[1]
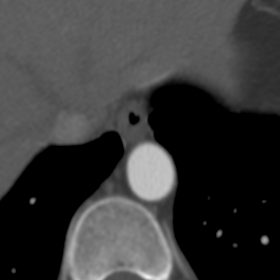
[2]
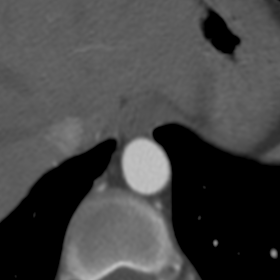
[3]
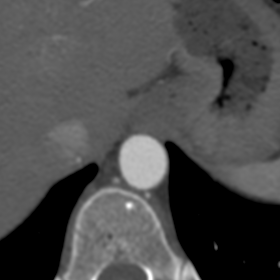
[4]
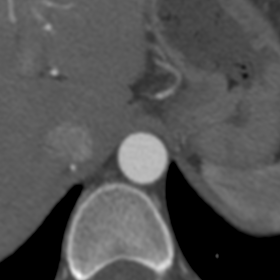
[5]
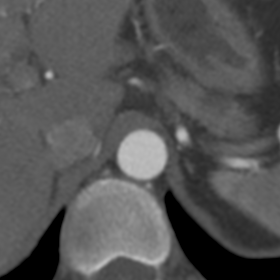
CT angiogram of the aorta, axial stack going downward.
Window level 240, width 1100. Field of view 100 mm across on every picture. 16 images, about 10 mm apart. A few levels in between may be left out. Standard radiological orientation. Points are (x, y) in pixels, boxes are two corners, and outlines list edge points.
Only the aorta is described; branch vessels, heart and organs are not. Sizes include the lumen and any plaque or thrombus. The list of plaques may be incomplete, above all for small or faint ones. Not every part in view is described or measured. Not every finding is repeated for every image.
Image 1. Aorta (128, 144)-(174, 199): normal, 21 x 17 mm.
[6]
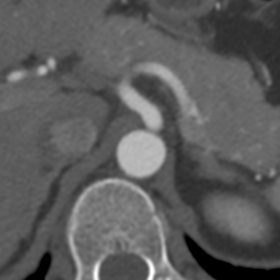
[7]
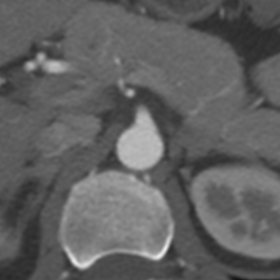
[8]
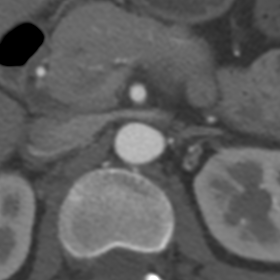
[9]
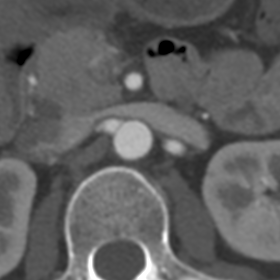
Image 7. Abdominal aorta (117, 119)-(162, 169): unremarkable, diameter about 17 mm.
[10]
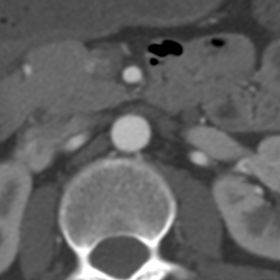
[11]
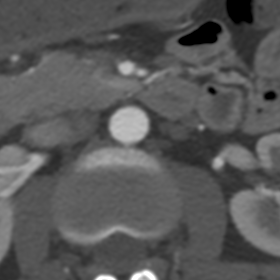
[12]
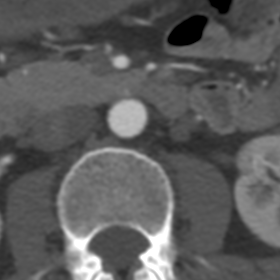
Image 11. Abdominal aorta (109, 106)-(147, 143): unremarkable, 14 x 13 mm.
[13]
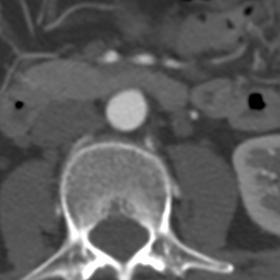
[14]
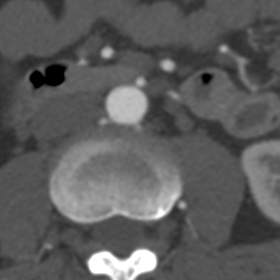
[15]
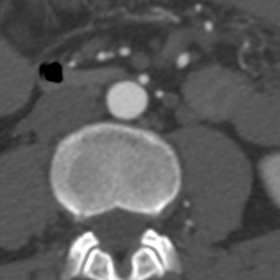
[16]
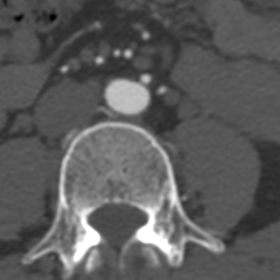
Image 13. Abdominal aorta (107, 89)-(146, 130): unremarkable, 16 x 14 mm.
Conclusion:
Normal aorta on these images.